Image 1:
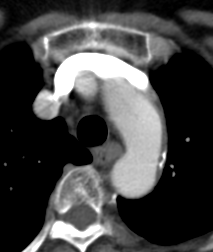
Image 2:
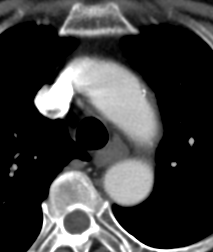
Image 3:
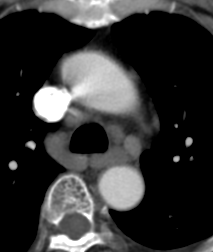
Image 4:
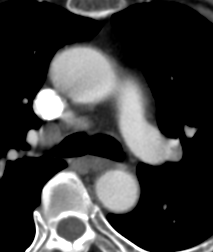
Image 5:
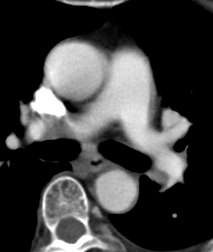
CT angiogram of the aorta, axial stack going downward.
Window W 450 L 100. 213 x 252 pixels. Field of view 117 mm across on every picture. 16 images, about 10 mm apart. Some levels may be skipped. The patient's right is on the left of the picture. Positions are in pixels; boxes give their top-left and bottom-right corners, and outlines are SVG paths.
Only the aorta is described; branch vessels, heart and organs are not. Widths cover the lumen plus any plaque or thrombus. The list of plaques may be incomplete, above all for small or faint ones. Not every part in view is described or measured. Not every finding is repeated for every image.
Image 3. Ascending aorta outline M79 54L103 56L119 69L130 82L134 92V100L128 107L120 110L97 108L90 105L86 99L76 97L72 93L75 81L64 74V66L68 60Z: single lumen, without aneurysm or stenosis, about 26 mm wide, cut at a slant. Descending thoracic aorta outline M112 168L131 169L140 178V197L132 205L115 207L106 200L100 191V180Z: not aneurysmal, dissected or narrowed, 24 x 22 mm.
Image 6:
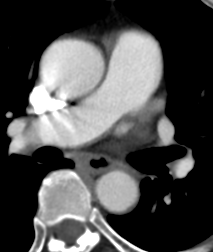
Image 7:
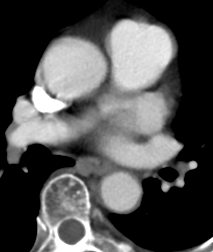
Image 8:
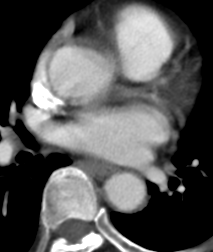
Image 6. Proximal ascending aorta outline M60 40L83 41L93 46L99 52L103 61L102 75L97 83L87 92L68 99H62L48 91L40 76L43 56L51 45Z: single lumen, without aneurysm or stenosis, diameter about 34 mm. Descending thoracic aorta outline M113 171H120L134 183L137 202L131 210L114 211L100 201L98 196L99 181Z: single lumen, without aneurysm or stenosis, measuring 24 by 21 mm. Non-calcified plaque or thrombus: (x=133, y=205), on the left posterior side.
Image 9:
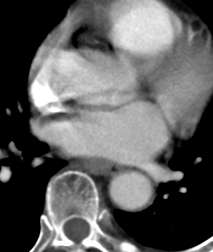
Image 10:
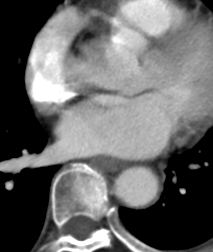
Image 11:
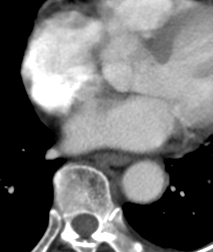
Image 9. Descending thoracic aorta outline M131 173L139 174L146 179L149 186V195L142 205L126 207L114 199L111 188L113 182L120 175Z: not aneurysmal, dissected or narrowed, diameter about 20 mm.
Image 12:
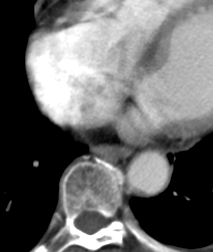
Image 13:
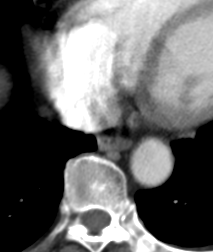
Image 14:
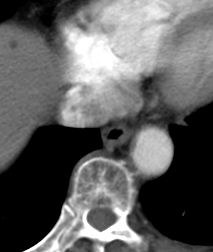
Image 13. Aorta outline M148 141H157L167 148L170 161L167 175L154 184L139 180L133 171V158L138 148Z: no aneurysm, dissection or stenosis, measuring 24 by 21 mm.
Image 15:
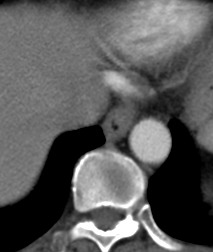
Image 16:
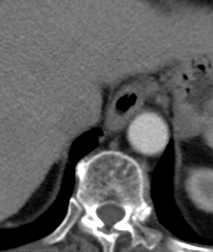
Image 16. Aorta outline M143 114L154 115L165 128V142L157 151L143 152L130 139V126Z: single lumen, without aneurysm or stenosis, 22 x 20 mm.
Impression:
No aneurysm, dissection or stenosis on these images. Calcified and non-calcified wall material.